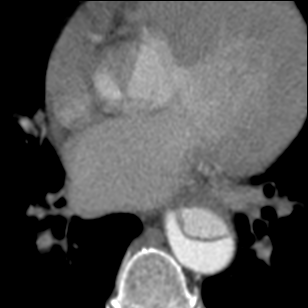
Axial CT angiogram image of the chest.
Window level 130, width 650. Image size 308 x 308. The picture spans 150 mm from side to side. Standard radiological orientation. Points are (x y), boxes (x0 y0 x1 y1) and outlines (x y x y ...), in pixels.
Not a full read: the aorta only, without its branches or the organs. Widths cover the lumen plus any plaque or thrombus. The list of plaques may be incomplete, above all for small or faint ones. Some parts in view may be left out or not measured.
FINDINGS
Proximal ascending aorta outline (129 33 143 33 151 37 159 37 167 43 169 67 175 80 176 90 166 101 154 106 145 115 134 120 121 120 109 115 93 101 85 86 84 65 91 49 97 43 110 37 124 36): dissected segment, 45 x 42 mm. True lumen: outline (144 36 159 37 167 43 168 66 176 89 161 105 151 98 130 95 122 98 117 106 108 105 97 92 93 76 103 68 112 71 118 88 124 92 124 68 131 70 135 62 130 49 138 51), on the left side. Non-calcified wall material: (111 53), on the right anterior side.
Descending aorta outline (194 195 213 198 229 214 231 222 233 253 229 261 213 273 196 274 188 267 177 263 168 254 166 212): dissection, with two lumens, short axis about 33 mm (oblique cut). True lumen: outline (193 206 207 208 218 215 226 225 229 234 219 240 189 236 181 228 183 223 177 218 176 212 180 208), on the anterior side, about 280 HU. False lumen: outline (168 210 175 212 179 227 194 240 219 241 230 236 233 239 233 253 229 261 213 273 200 274 177 263 172 258 172 248 166 235 165 215), along the posterior wall, about 380 HU. Non-calcified wall material: outline (195 195 204 195 217 201 229 214 231 226 228 227 216 212 207 207 180 205 181 201), on the anterior side, about 70 HU.
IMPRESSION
Dissection of the proximal ascending aorta and descending aorta.